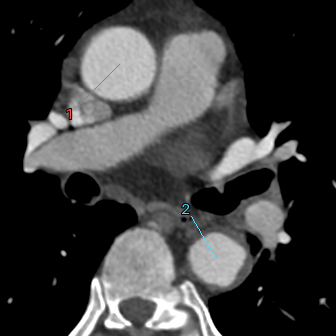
Axial CT angiogram image of the chest.
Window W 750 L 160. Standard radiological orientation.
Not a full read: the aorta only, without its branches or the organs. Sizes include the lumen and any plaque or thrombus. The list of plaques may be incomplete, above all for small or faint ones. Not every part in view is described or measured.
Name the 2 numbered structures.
1. Lumen of the proximal ascending aorta.
2. Lumen of the descending aorta.
No aneurysm, dissection or stenosis here. Atherosclerosis, with non-calcified plaque or thrombus.